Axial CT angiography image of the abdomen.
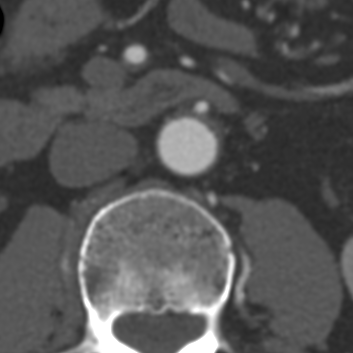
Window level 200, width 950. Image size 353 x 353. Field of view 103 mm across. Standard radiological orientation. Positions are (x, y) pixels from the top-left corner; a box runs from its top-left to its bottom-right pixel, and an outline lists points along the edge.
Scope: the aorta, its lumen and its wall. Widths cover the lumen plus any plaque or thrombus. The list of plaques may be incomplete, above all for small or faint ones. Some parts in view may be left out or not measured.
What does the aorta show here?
Abdominal aorta (157, 116)-(218, 175): single lumen, without aneurysm or stenosis, measuring 18 by 18 mm.